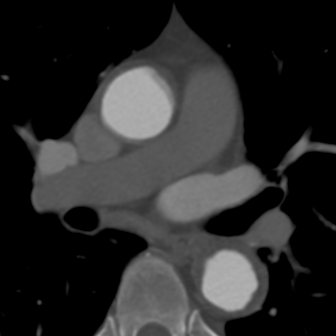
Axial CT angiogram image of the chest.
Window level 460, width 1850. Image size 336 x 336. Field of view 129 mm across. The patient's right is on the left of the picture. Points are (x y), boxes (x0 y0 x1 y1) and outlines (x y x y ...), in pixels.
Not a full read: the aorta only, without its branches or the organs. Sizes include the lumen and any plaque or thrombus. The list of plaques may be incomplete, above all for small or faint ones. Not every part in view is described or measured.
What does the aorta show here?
Ascending aorta: outline (131 61 158 64 170 75 176 88 176 104 169 124 158 135 144 140 118 137 102 123 100 116 102 97 110 75 119 66)
- finding: single lumen, without aneurysm or stenosis
- size: about 30 mm across
- non-calcified plaque or thrombus: (160 70), along the anterior wall
Descending aorta: outline (217 240 231 240 246 247 256 255 263 267 263 293 245 311 224 313 213 309 196 292 194 263 197 255)
- finding: not aneurysmal, dissected or narrowed
- size: about 28 mm across
- contrast-filled lumen: outline (222 249 234 249 242 253 256 274 257 288 243 309 226 311 205 299 201 291 204 262)
- non-calcified plaque or thrombus: (210 251), along the anterior wall, about 70 HU